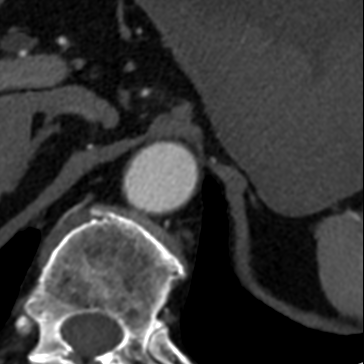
Transverse CT angiography image through the aorta.
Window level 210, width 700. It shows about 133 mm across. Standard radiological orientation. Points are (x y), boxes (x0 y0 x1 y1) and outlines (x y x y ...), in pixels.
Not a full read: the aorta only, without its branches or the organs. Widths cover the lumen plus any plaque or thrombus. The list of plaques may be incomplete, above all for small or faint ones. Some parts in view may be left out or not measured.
Findings:
Aorta outline (155 143 173 143 183 147 196 164 196 180 182 203 170 210 148 212 129 201 125 176 132 160 144 148): single lumen, without aneurysm or stenosis, short axis about 24 mm (oblique cut).
Summary:
No aneurysm, dissection or stenosis here.